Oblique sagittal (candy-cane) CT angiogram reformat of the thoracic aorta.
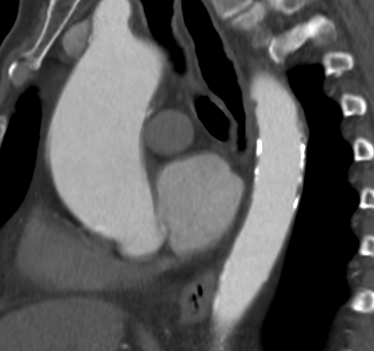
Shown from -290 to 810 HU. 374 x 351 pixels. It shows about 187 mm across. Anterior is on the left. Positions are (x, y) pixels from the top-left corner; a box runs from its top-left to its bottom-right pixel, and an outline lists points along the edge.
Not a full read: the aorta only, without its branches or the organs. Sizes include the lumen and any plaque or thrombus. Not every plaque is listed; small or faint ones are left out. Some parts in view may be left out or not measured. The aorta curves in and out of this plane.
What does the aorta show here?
Aorta from the ascending part to the arch (47, 28)-(163, 214): aneurysmal dilatation, greatest width here about 46 mm.
Descending aorta outline (262, 73) (276, 80) (300, 106) (297, 109) (307, 131) (298, 161) (304, 165) (300, 193) (266, 281) (226, 331) (226, 338) (219, 340) (213, 295) (222, 263) (231, 253) (231, 242) (251, 204) (258, 161) (255, 130) (259, 127) (250, 113) (249, 103) (255, 101) (250, 88): no aneurysm, dissection or stenosis, up to about 24 mm wide on this picture. Non-calcified plaque or thrombus: (252, 108), near 80 HU. Calcified plaque: (257, 171); (259, 146); (295, 203); (301, 165); (302, 147).